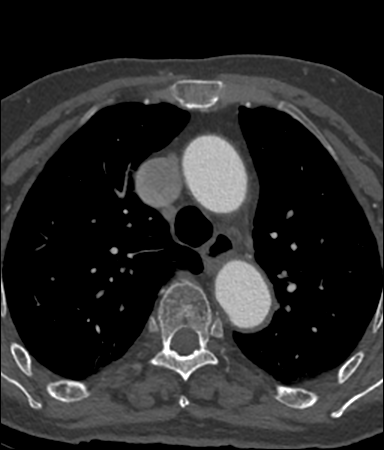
Axial CT angiography image of the chest.
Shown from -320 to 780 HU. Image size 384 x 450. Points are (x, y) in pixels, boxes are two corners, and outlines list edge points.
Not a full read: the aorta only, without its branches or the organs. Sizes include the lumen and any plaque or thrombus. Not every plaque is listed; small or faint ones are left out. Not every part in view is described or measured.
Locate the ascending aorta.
(182, 134)-(251, 216).
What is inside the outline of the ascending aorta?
Contrast-filled lumen: near 470 HU. Non-calcified wall material: outline (247, 177) (251, 180) (251, 191) (248, 198) (245, 199) (245, 204) (239, 212) (230, 216) (225, 216) (224, 213) (234, 210) (246, 198) (245, 192), along the left posterior wall, near 60 HU.
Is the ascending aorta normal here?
No dissection or stenosis seen.
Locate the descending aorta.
(210, 258)-(272, 329).
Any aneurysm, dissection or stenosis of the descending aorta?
Single lumen, without aneurysm or stenosis.
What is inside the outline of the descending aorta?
Contrast-filled lumen: outline (231, 261) (240, 261) (251, 266) (260, 275) (269, 294) (270, 304) (266, 314) (252, 326) (235, 324) (216, 297) (218, 274). Non-calcified wall material: (224, 315), on the right posterior side, about 40 HU.